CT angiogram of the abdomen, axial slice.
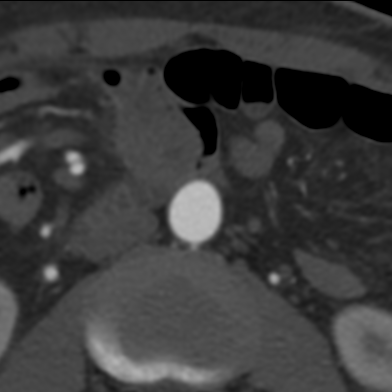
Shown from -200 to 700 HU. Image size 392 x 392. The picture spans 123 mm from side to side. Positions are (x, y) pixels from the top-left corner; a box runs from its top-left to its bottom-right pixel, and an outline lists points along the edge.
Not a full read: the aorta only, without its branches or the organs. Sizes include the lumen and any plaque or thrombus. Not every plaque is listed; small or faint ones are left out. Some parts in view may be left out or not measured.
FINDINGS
Abdominal aorta (170, 181)-(221, 242): single lumen, without aneurysm or stenosis, 20 x 16 mm. Patent lumen: about 450 HU.
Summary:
No aneurysm, dissection or stenosis here.